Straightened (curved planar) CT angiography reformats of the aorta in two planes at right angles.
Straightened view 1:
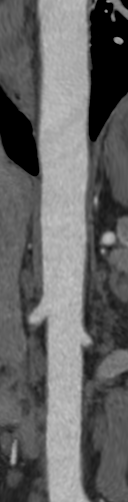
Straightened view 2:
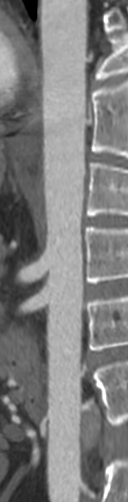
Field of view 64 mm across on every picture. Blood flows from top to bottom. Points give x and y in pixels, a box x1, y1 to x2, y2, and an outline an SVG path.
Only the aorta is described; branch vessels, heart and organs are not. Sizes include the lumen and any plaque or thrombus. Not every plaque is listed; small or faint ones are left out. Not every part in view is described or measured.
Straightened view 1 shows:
Aorta from the descending thoracic part to the abdominal part x1=36 y1=0 x2=89 y2=501: not aneurysmal, dissected or narrowed, up to about 24 mm wide on this picture.
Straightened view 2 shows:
Aorta from the descending thoracic part to the abdominal part x1=40 y1=0 x2=88 y2=501: not aneurysmal, dissected or narrowed, up to about 22 mm wide on this picture.
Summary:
No aneurysm, dissection or stenosis here.